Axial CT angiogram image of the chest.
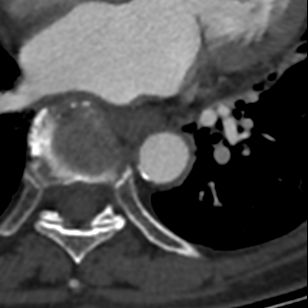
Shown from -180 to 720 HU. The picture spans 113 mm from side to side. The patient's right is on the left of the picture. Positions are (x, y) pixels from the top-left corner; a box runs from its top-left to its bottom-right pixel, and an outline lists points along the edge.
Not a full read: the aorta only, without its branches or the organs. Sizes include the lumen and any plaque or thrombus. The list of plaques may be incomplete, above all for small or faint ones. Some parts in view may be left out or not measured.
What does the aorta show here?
Descending thoracic aorta (136, 133)-(188, 182): single lumen, without aneurysm or stenosis, 20 x 18 mm. Calcified plaque: (145, 176), on the right posterior side.